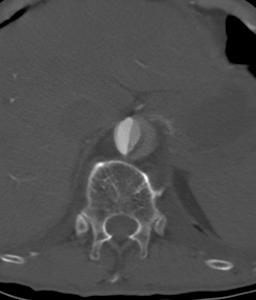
Transverse CT angiogram image through the aorta.
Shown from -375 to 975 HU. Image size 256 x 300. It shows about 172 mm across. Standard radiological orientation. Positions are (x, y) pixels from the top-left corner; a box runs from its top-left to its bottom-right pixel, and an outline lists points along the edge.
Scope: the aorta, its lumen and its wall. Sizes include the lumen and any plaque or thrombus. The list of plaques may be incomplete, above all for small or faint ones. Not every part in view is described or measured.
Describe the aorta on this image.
Aorta (115, 118)-(152, 154): dissection, about 26 mm across. True lumen: outline (126, 118) (131, 118) (131, 121) (136, 124) (135, 127) (138, 139) (133, 145) (128, 144) (127, 146) (129, 148) (125, 150) (127, 153) (122, 153) (117, 148) (115, 142) (115, 129), on the right side. Non-calcified plaque or thrombus: outline (135, 121) (146, 123) (152, 131) (152, 144) (150, 148) (142, 154) (132, 154) (129, 152) (139, 139) (140, 134) (137, 133) (139, 130), along the left wall.